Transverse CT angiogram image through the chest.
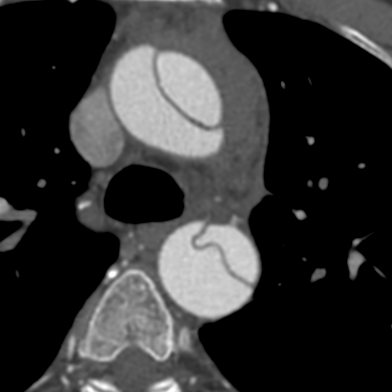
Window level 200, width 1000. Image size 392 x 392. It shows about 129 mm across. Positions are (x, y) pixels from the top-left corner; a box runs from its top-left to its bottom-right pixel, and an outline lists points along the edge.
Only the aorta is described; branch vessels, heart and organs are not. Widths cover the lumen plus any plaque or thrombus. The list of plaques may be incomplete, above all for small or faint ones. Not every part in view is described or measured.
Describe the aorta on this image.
Ascending aorta outline (173, 28) (195, 30) (230, 49) (253, 70) (259, 84) (259, 109) (249, 131) (236, 144) (206, 156) (185, 156) (146, 144) (127, 129) (111, 101) (111, 76) (117, 62) (128, 51) (150, 43): dissection, short axis about 40 mm (oblique cut). Contrast-filled lumen: outline (142, 45) (155, 49) (156, 81) (162, 82) (159, 57) (185, 57) (206, 76) (216, 94) (216, 121) (207, 123) (161, 92) (189, 122) (206, 131) (222, 131) (222, 136) (215, 138) (202, 156) (185, 156) (146, 144) (136, 138) (117, 115) (111, 101) (113, 70) (128, 51), on the right side; (213, 148), on the left posterior side. Non-calcified wall material: outline (173, 28) (195, 30) (230, 49) (253, 70) (259, 84) (259, 109) (249, 131) (236, 144) (221, 147) (223, 131) (218, 127) (221, 98) (203, 66) (181, 52) (157, 52) (151, 45) (158, 35), along the left anterior wall.
Descending thoracic aorta outline (189, 223) (233, 225) (249, 239) (257, 255) (257, 276) (249, 297) (239, 307) (215, 318) (197, 315) (179, 305) (164, 288) (158, 272) (158, 256) (164, 241): dissection, with two lumens, 33 x 31 mm. True lumen: (233, 245), on the left anterior side, near 490 HU. False lumen: outline (191, 223) (198, 224) (192, 237) (194, 250) (223, 255) (231, 266) (229, 273) (251, 288) (249, 297) (239, 307) (215, 318) (197, 315) (179, 305) (164, 288) (158, 272) (158, 256) (164, 241) (176, 229), on the right posterior side, about 490 HU.
Stanford type A dissection, since it involves the ascending aorta.